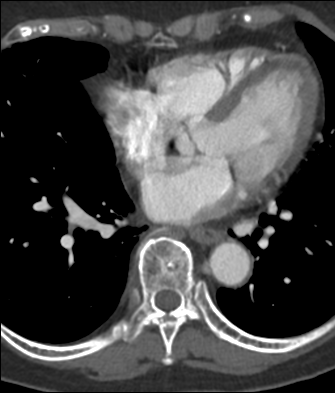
CT angiogram of the chest, axial slice.
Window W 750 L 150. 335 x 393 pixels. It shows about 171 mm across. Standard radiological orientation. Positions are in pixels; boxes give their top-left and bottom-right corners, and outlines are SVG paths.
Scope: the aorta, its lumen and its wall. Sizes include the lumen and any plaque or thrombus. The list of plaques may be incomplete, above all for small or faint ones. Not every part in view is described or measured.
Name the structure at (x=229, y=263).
Lumen of the descending aorta.
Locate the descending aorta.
x1=212 y1=244 x2=248 y2=282.
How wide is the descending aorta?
Diameter about 19 mm.
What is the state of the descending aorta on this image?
Not aneurysmal, dissected or narrowed.
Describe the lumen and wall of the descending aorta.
Lumen: near 310 HU.